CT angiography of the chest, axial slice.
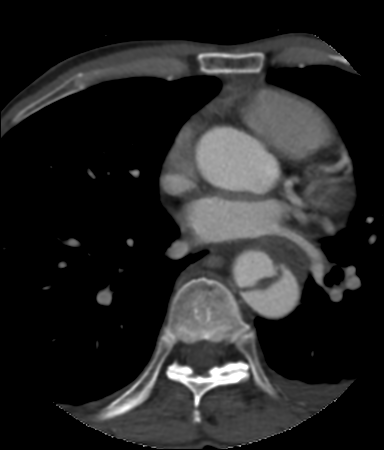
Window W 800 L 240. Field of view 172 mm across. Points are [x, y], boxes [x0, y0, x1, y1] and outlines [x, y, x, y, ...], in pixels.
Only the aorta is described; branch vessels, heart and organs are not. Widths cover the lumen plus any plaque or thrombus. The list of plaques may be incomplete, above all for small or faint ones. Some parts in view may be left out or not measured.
FINDINGS
Proximal ascending aorta [197, 128, 278, 192]: no aneurysm, dissection or stenosis, short axis about 26 mm (oblique cut).
Descending aorta [234, 252, 297, 315]: dissected, with a true and a false lumen, 33 x 23 mm. True lumen: [251, 267], on the right anterior side. False lumen: [278, 299], on the left posterior side, about 320 HU.
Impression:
Dissection of the descending aorta. The ascending aorta is spared here and on the rest of the scan: Stanford type B.